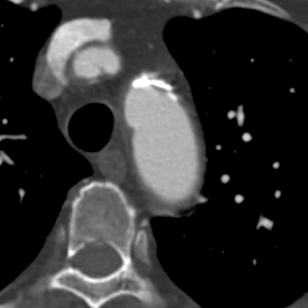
Transverse CT angiography image through the upper chest.
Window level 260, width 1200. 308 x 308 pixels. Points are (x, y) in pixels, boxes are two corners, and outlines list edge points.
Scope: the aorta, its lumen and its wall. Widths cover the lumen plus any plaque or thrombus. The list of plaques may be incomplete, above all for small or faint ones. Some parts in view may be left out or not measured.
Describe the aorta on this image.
Aortic arch: outline (142, 76) (159, 78) (174, 87) (192, 132) (197, 166) (188, 192) (180, 198) (166, 198) (156, 192) (145, 181) (137, 164) (133, 144) (135, 129) (129, 123) (125, 109) (131, 82)
- finding: not aneurysmal, dissected or narrowed
- lumen: near 500 HU
- calcified plaque: (144, 81)